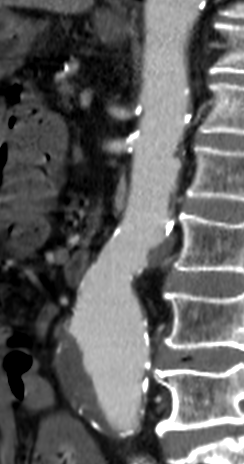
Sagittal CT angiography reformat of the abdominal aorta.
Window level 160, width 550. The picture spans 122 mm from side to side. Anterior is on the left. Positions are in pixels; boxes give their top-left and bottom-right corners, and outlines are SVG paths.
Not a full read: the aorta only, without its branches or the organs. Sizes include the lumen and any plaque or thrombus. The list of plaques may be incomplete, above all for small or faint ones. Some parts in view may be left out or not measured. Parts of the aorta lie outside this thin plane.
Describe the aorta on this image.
Aorta from the descending thoracic part to the abdominal part outline M146 0L208 2L184 45L190 51L184 57L192 116L178 141L183 174L173 201V241L163 259L133 279L102 246L124 218L132 188L134 154L126 149V136L142 117L133 105L143 87Z: mildly dilated in the abdominal part, greatest width here about 27 mm. Non-calcified plaque or thrombus: (x=157, y=254); (x=172, y=204); (x=178, y=154). Wall calcification: (x=117, y=230); (x=130, y=149); (x=132, y=136); (x=138, y=110); (x=170, y=226); (x=187, y=118).
Abdominal aorta x1=50 y1=253 x2=152 y2=432: aneurysmal dilatation, up to about 46 mm wide on this picture. Patent lumen: outline M101 254L131 281L140 322L146 326L139 333L140 349L149 361L142 368V381L135 385L140 408L133 413L138 420L130 426L133 432L109 424L85 371L82 351L68 331L82 297L78 289Z, near 270 HU. Non-calcified plaque or thrombus: outline M67 321L70 322L67 331L81 351L84 371L92 381L97 403L109 425L105 429H101L102 423L93 417H84L83 410L72 403L71 395L64 394L65 388L59 386L54 361L55 351L59 348L55 338Z. Wall calcification: (x=145, y=385); (x=146, y=336); (x=147, y=365).